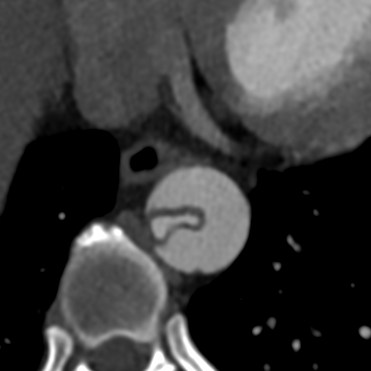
Axial CT angiography image of the chest.
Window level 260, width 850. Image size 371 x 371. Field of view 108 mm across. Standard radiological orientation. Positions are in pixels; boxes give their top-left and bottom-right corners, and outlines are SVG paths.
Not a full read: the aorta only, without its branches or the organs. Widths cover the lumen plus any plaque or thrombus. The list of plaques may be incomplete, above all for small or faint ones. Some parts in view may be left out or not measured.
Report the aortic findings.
Descending thoracic aorta outline M189 168H210L224 175L238 189L247 207L245 240L215 270L177 268L158 253L151 196L168 175Z: dissection, with two lumens, 31 x 28 mm. True lumen: outline M186 215L196 216V222H177L159 236L154 233L155 218Z, on the right side. False lumen: (x=224, y=226), nearly circumferential, near 310 HU.